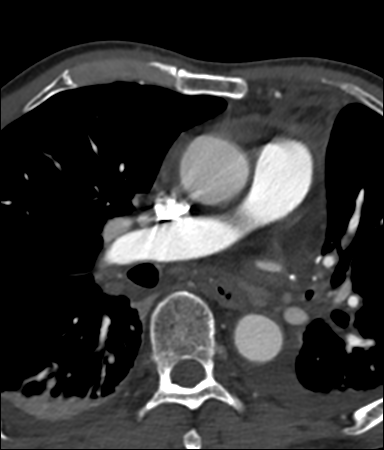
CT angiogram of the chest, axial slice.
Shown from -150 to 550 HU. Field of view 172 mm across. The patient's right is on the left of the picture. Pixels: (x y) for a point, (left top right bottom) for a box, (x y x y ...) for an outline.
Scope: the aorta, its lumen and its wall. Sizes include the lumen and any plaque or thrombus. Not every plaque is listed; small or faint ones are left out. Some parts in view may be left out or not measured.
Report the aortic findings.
Ascending aorta (182 140 246 201): no aneurysm, dissection or stenosis, diameter about 29 mm.
Descending thoracic aorta (237 317 279 359): unremarkable, measuring 21 by 19 mm.